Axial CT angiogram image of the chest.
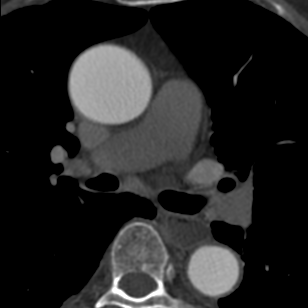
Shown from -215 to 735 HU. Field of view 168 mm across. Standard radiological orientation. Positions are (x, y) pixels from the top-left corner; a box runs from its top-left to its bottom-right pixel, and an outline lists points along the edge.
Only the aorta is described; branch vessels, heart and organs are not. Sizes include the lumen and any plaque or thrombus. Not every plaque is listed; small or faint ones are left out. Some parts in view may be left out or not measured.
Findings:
Ascending aorta outline (99, 46) (124, 49) (141, 64) (148, 74) (150, 83) (148, 100) (143, 109) (128, 120) (121, 122) (94, 120) (86, 116) (75, 105) (71, 96) (70, 76) (72, 68) (83, 54): wider than usual, about 43 mm across.
Descending thoracic aorta outline (203, 247) (222, 248) (229, 251) (235, 258) (237, 276) (235, 282) (225, 292) (219, 294) (204, 293) (189, 277) (189, 264) (193, 254): not aneurysmal, dissected or narrowed, measuring 27 by 26 mm. Patent lumen: near 400 HU.
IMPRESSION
Mild dilatation of the ascending aorta.